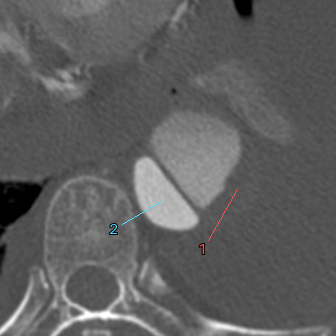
Axial CT angiogram image of the chest.
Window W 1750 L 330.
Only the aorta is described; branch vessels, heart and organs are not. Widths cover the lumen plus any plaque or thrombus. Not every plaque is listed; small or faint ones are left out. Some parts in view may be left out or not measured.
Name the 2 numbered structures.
1. Non-calcified wall material in the descending thoracic aorta.
2. True lumen of the descending thoracic aorta.
Dissection of the descending thoracic aorta.